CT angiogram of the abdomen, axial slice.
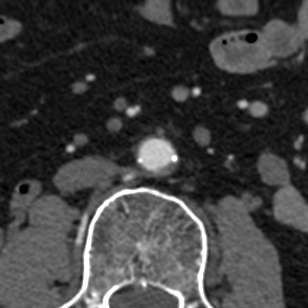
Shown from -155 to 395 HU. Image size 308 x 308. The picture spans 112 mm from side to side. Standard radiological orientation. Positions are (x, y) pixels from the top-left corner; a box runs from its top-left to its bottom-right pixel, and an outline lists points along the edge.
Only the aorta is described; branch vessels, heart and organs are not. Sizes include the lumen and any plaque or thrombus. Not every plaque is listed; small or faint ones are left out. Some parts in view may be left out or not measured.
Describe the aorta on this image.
Abdominal aorta (138, 140)-(174, 176): not aneurysmal, dissected or narrowed, 14 x 14 mm. Lumen: outline (148, 140) (160, 140) (172, 150) (170, 159) (164, 165) (150, 170) (140, 155) (142, 146). Non-calcified wall material: (168, 169), along the left posterior wall, about 60 HU. Calcified plaque: (140, 160), on the right side.